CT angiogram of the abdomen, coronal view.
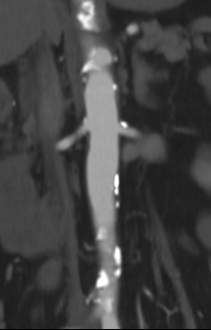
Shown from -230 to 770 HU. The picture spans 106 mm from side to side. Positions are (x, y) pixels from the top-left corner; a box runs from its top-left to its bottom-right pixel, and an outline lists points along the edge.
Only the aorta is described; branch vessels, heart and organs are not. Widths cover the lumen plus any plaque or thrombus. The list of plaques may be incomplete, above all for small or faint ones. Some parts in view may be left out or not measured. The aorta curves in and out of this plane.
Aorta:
Aorta from the descending thoracic part to the abdominal part outline (71, 0) (94, 0) (97, 41) (116, 58) (108, 68) (119, 86) (116, 111) (128, 128) (119, 137) (120, 204) (114, 213) (122, 255) (115, 296) (119, 328) (102, 328) (95, 313) (101, 253) (90, 221) (88, 137) (77, 129) (84, 116) (79, 80) (87, 51): no aneurysm, dissection or stenosis, up to about 19 mm wide on this picture. Patent lumen: outline (85, 38) (111, 53) (118, 123) (125, 128) (118, 135) (112, 180) (117, 328) (103, 328) (95, 313) (103, 301) (97, 288) (110, 280) (98, 246) (105, 230) (95, 228) (86, 180) (84, 90) (91, 67). Non-calcified wall material: (74, 6); outline (81, 32) (93, 32) (93, 36) (98, 35) (99, 38) (94, 41) (87, 36) (81, 41) (79, 36). Wall calcification: (81, 17); (86, 67); (100, 282); (116, 182); (117, 254); (117, 272).
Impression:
No aneurysm, dissection or stenosis here. Atherosclerosis, with calcified plaque and non-calcified plaque or thrombus.